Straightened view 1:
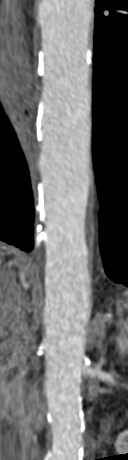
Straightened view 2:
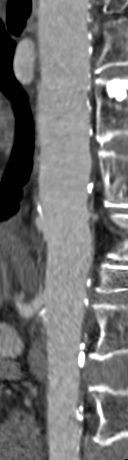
Straightened (curved planar) CT angiogram reformats of the aorta in two planes at right angles.
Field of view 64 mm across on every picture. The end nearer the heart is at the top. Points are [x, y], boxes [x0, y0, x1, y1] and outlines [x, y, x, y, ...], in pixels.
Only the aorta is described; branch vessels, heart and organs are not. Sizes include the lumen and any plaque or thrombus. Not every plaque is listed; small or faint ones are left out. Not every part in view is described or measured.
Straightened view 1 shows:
Aorta from the descending thoracic part to the abdominal part: [32, 0, 94, 459]
- finding: wider than usual in the abdominal part
- size: up to about 28 mm wide on this picture
- non-calcified plaque or thrombus: outline [36, 24, 40, 26, 42, 37, 40, 43, 42, 48, 39, 50, 37, 49, 39, 41, 36, 36]; outline [42, 244, 45, 245, 46, 251, 45, 298, 44, 306, 40, 309, 36, 258, 38, 257, 38, 246]; outline [89, 192, 93, 197, 90, 207, 92, 227, 90, 254, 93, 262, 90, 265, 87, 260, 89, 252, 84, 230, 85, 206]
- wall calcification: [38, 124]; [39, 228]; [40, 70]; [40, 352]; [41, 199]; [82, 427]
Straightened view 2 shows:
Aorta from the descending thoracic part to the abdominal part: [32, 0, 93, 459]
- finding: wider than usual in the abdominal part
- size: greatest width here about 28 mm
- non-calcified plaque or thrombus: [42, 253]; [84, 323]
- wall calcification: [39, 209]; [80, 417]; [81, 357]
Conclusion:
Mild dilatation of the abdominal aorta. Atherosclerosis, with calcified and non-calcified wall material.